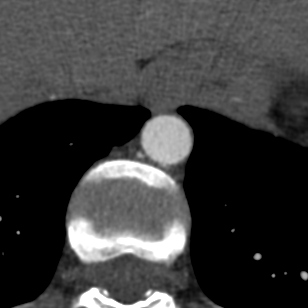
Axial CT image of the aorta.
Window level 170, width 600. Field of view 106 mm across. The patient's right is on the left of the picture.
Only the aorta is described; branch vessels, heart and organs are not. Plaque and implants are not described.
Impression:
Arterial phase. Attenuation in the aorta is near 300 HU. Normal aorta.